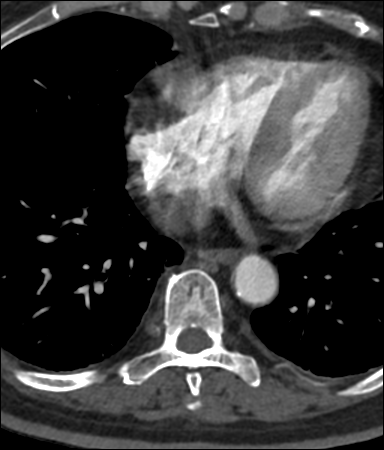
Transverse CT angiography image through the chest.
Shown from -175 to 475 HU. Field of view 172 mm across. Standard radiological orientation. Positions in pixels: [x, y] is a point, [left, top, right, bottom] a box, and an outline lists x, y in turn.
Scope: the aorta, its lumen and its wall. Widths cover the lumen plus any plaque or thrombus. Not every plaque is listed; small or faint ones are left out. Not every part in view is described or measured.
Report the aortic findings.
Descending aorta: outline [247, 257, 257, 257, 273, 276, 273, 290, 265, 300, 247, 300, 236, 293, 237, 267]
- finding: no aneurysm, dissection or stenosis
- size: measuring 20 by 17 mm
- wall calcification: [239, 293], along the right posterior wall